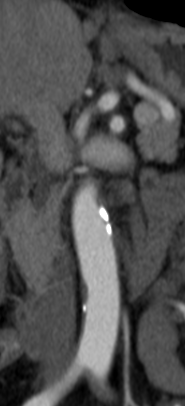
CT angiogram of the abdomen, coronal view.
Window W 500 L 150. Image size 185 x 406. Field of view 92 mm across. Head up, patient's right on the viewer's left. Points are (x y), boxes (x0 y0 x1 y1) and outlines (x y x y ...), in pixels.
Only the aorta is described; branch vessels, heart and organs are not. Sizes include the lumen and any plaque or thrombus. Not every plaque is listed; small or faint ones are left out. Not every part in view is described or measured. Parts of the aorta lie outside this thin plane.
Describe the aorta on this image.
Abdominal aorta (70 177 118 390): not aneurysmal, dissected or narrowed, greatest width here about 20 mm. Contrast-filled lumen: (102 288), near 250 HU. Non-calcified wall material: (90 180); (98 384); (100 198). Calcified plaque: (103 213).